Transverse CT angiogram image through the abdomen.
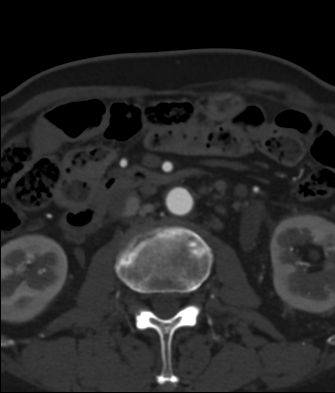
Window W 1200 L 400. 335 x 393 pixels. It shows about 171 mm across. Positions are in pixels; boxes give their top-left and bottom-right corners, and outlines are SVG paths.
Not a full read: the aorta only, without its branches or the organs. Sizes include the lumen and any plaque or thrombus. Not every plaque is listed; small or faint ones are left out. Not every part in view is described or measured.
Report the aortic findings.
Abdominal aorta outline M175 187H183L193 198L192 208L186 214H173L166 206V194Z: single lumen, without aneurysm or stenosis, about 15 mm across. Patent lumen: near 610 HU.